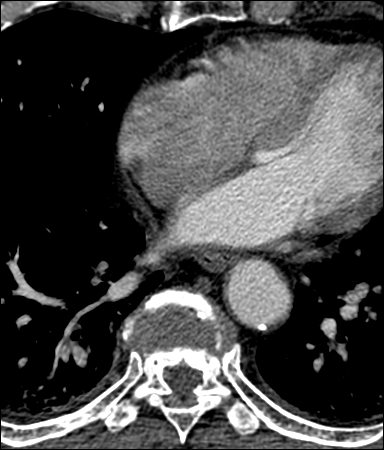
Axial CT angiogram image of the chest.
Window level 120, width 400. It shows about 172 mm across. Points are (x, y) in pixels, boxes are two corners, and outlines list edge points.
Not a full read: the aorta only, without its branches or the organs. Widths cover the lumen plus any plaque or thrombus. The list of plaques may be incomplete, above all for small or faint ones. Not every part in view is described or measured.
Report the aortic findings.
[{"segment": "descending aorta", "location": "outline (247, 260) (262, 260) (280, 269) (287, 278) (291, 301) (290, 315) (283, 324) (269, 332) (243, 326) (228, 305) (227, 288) (231, 270) (240, 261)", "finding": "not aneurysmal, dissected or narrowed", "size": "about 28 mm wide, cut at a slant", "non-calcified wall material": "(280, 321), on the left posterior side; (282, 275), on the left anterior side", "calcified plaque": "(262, 327), along the posterior wall"}]